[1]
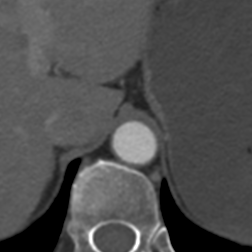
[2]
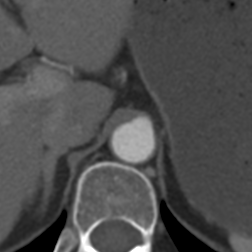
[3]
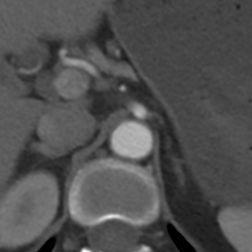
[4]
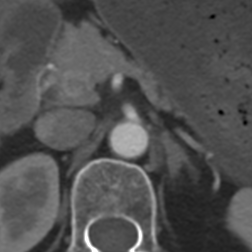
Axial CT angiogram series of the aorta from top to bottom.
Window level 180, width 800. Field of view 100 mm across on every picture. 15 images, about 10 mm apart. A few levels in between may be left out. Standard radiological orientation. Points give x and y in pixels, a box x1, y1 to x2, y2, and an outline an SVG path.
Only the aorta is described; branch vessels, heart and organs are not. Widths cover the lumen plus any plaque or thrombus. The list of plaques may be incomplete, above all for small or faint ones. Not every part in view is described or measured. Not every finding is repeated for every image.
Image 4. Aorta x1=111 y1=120 x2=145 y2=155: single lumen, without aneurysm or stenosis, measuring 14 by 14 mm.
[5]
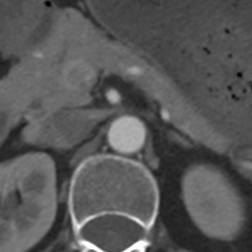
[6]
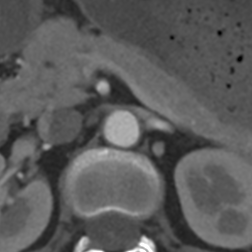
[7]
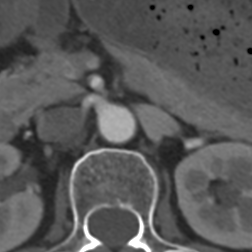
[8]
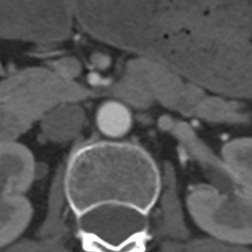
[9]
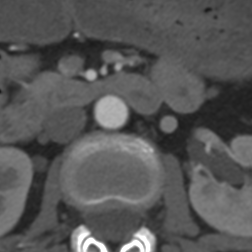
Image 6. Abdominal aorta x1=106 y1=112 x2=137 y2=144: no aneurysm, dissection or stenosis, measuring 14 by 13 mm.
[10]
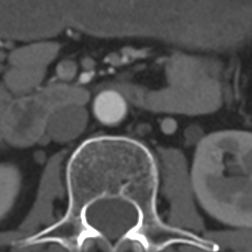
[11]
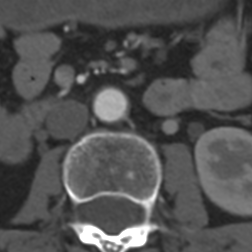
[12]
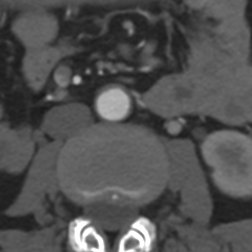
Image 11. Abdominal aorta x1=96 y1=90 x2=125 y2=119: single lumen, without aneurysm or stenosis, diameter about 12 mm.
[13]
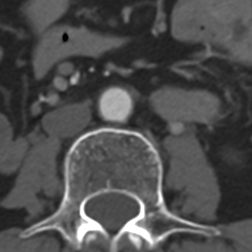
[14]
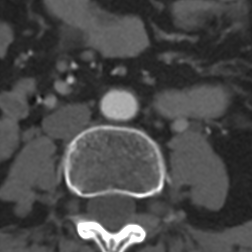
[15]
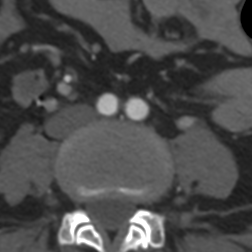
Image 15. Right iliac artery x1=99 y1=95 x2=115 y2=112: not aneurysmal, dissected or narrowed, about 7 mm wide, cut at a slant. Left iliac artery x1=128 y1=100 x2=145 y2=117: no aneurysm, dissection or stenosis, 8 x 7 mm.
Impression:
No aneurysm, dissection or stenosis on these images.